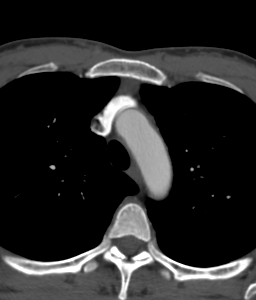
Axial CT angiogram image of the upper chest.
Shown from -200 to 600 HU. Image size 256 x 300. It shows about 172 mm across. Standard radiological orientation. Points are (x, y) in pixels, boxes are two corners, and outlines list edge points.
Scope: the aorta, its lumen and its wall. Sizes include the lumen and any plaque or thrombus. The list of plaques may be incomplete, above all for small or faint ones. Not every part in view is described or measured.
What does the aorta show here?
Aortic arch: outline (125, 108) (133, 108) (139, 111) (161, 139) (170, 166) (169, 184) (162, 195) (155, 195) (149, 189) (130, 148) (117, 131) (116, 113)
- finding: unremarkable
- size: cut lengthwise, about 21 mm wide
- contrast-filled lumen: about 320 HU